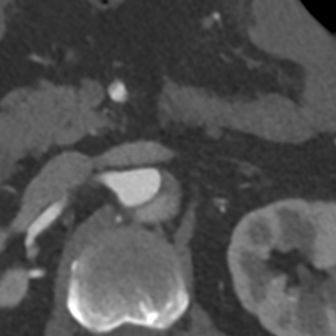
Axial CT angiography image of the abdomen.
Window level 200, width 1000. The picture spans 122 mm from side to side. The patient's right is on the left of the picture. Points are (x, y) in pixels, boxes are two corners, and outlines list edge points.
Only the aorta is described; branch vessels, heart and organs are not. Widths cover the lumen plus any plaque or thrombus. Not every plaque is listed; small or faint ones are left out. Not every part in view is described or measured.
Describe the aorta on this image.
Abdominal aorta: outline (140, 168) (157, 168) (174, 177) (180, 197) (170, 215) (157, 220) (140, 218) (120, 202) (116, 194) (116, 177) (122, 171)
- finding: dissected, with a true and a false lumen
- size: 24 x 19 mm
- true lumen: outline (140, 168) (157, 171) (161, 177) (155, 188) (157, 193) (138, 206) (124, 206) (116, 194) (116, 177) (122, 171), along the right anterior wall, near 430 HU
- false lumen: (154, 211), on the posterior side, near 220 HU
- non-calcified plaque or thrombus: (169, 186), along the left wall